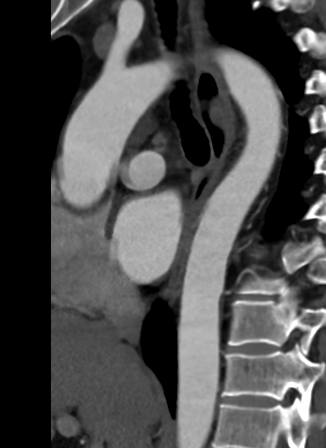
Oblique sagittal (candy-cane) CT angiogram reformat of the thoracic aorta.
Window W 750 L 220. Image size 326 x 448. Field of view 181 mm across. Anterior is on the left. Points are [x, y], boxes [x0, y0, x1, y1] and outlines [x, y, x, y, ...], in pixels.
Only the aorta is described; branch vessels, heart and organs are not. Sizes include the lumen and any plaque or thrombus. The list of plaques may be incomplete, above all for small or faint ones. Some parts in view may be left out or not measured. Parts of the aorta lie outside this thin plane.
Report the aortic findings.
Ascending aorta outline [160, 61, 169, 64, 169, 80, 131, 128, 122, 146, 117, 165, 111, 170, 103, 191, 98, 198, 90, 203, 71, 203, 62, 191, 61, 159, 64, 152, 63, 145, 67, 126, 78, 106, 99, 80, 105, 68, 121, 64, 126, 68, 133, 68]: not aneurysmal, dissected or narrowed, up to about 32 mm wide on this picture.
Descending aorta outline [226, 51, 250, 60, 270, 81, 279, 109, 279, 137, 266, 178, 245, 212, 225, 260, 222, 291, 218, 297, 218, 375, 211, 422, 201, 447, 179, 447, 179, 327, 186, 267, 207, 202, 242, 156, 249, 131, 244, 111, 231, 93, 224, 69, 218, 62, 218, 52]: not aneurysmal, dissected or narrowed, only partly in this plane.